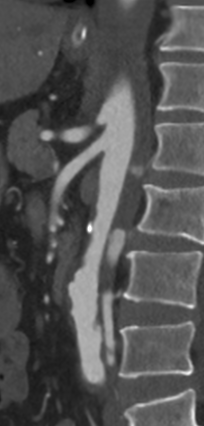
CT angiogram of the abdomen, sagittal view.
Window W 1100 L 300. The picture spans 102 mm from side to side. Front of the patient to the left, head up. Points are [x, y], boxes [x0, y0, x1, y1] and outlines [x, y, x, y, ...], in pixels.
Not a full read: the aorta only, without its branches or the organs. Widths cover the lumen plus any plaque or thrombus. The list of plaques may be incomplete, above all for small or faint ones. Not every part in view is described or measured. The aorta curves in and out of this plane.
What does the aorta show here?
Aorta from the descending thoracic part to the abdominal part outline [100, 0, 154, 0, 142, 45, 151, 147, 137, 181, 137, 211, 111, 277, 117, 365, 111, 372, 81, 365, 64, 285, 84, 248, 99, 188]: dissection, greatest width here about 24 mm. True lumen: outline [122, 79, 130, 85, 134, 101, 134, 144, 110, 232, 104, 247, 99, 250, 102, 259, 95, 265, 97, 322, 104, 332, 99, 355, 105, 370, 99, 371, 80, 363, 68, 284, 83, 264, 90, 233, 95, 227, 105, 127, 98, 114, 111, 89]. False lumen: outline [88, 234, 90, 237, 84, 249, 82, 264, 76, 267, 74, 261, 84, 248, 83, 243]; [93, 213]; outline [100, 0, 119, 0, 126, 9, 135, 0, 151, 0, 152, 6, 142, 45, 151, 147, 137, 181, 136, 211, 115, 255, 114, 346, 102, 341, 107, 332, 98, 322, 104, 307, 95, 276, 133, 169, 136, 113, 123, 77, 102, 96]. Non-calcified plaque or thrombus: [70, 277], near 30 HU. Calcified plaque: [89, 228].